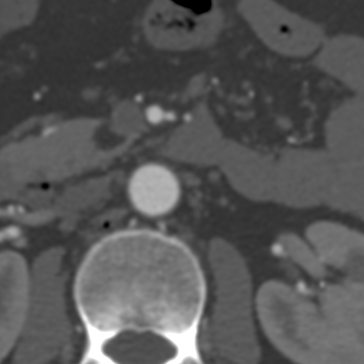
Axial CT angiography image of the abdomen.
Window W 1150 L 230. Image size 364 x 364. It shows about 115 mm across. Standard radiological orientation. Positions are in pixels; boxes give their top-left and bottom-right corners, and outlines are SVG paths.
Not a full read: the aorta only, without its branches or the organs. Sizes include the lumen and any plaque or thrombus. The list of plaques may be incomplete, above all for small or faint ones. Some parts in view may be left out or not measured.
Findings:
Abdominal aorta x1=130 y1=165 x2=178 y2=213: not aneurysmal, dissected or narrowed, about 16 mm across. Patent lumen: near 440 HU.
Summary:
No aneurysm, dissection or stenosis here.